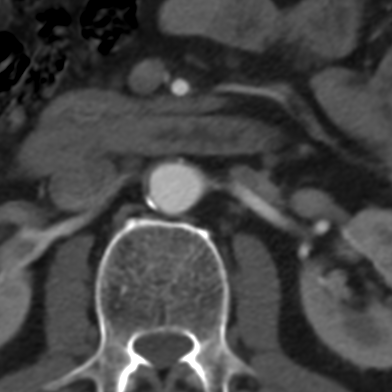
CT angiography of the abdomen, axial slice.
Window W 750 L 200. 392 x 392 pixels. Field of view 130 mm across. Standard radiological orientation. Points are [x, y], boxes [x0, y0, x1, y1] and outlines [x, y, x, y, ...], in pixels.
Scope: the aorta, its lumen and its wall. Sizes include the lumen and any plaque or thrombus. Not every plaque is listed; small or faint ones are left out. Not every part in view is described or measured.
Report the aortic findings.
Abdominal aorta: outline [166, 163, 183, 163, 202, 179, 202, 193, 181, 212, 165, 212, 146, 204, 150, 175]
- finding: no aneurysm, dissection or stenosis
- size: 19 x 16 mm
- contrast-filled lumen: about 330 HU
- calcified plaque: [150, 203], on the right posterior side